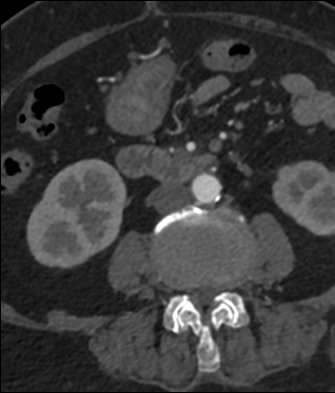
CT angiography of the abdomen, axial slice.
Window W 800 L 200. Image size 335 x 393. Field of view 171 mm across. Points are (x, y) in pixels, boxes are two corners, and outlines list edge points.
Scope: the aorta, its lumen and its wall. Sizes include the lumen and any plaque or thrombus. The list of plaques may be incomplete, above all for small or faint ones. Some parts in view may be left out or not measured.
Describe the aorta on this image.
Abdominal aorta (193, 174)-(220, 202): single lumen, without aneurysm or stenosis, 16 x 14 mm. Wall calcification: (217, 198), along the left posterior wall.